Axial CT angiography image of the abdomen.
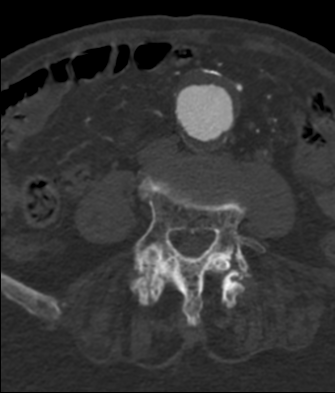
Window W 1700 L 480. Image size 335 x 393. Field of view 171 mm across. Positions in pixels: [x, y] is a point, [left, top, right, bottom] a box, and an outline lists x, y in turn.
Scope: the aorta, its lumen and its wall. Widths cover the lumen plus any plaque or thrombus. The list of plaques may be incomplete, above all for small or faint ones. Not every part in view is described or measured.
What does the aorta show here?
[{"segment": "abdominal aorta", "location": "[176, 69, 239, 151]", "finding": "aneurysm", "size": "measuring 43 by 33 mm", "lumen": "outline [210, 84, 220, 86, 230, 96, 232, 122, 230, 127, 216, 138, 202, 140, 188, 134, 179, 122, 177, 97, 179, 92, 187, 86], about 660 HU", "non-calcified plaque or thrombus": "[192, 78], along the anterior wall; [202, 144], on the posterior side", "wall calcification": "[213, 72], on the anterior side"}]